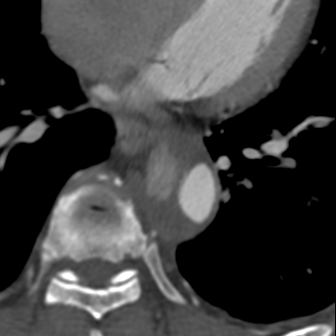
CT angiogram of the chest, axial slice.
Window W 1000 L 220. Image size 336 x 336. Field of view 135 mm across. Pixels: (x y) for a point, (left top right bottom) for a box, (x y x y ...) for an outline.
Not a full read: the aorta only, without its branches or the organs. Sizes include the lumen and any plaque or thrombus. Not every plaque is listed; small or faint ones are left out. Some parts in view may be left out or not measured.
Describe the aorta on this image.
Descending aorta: (142 139 214 234)
- finding: dissection, with two lumens
- size: short axis about 29 mm (oblique cut)
- true lumen: outline (199 164 204 164 211 173 214 198 208 215 197 222 184 212 179 202 179 193 185 177), on the left side
- false lumen: outline (162 146 168 151 166 155 174 161 171 190 164 197 149 192 147 188 152 156), on the right anterior side, about 170 HU
- non-calcified wall material: outline (171 139 193 141 209 161 208 166 204 163 196 165 184 177 179 188 179 205 190 219 198 223 191 230 179 234 156 227 145 215 142 203 144 187 149 193 161 198 172 190 175 161 163 145), about 30 HU